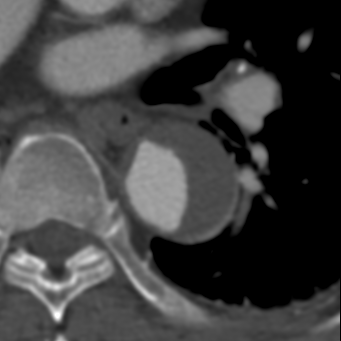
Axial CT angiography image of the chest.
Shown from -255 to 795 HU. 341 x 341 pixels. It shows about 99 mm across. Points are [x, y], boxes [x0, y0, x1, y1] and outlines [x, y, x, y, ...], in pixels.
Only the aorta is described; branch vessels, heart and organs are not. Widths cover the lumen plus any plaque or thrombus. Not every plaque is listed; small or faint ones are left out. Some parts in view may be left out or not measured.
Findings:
Descending thoracic aorta [125, 125, 237, 235]: non-enhancing wall thickening beside a narrowed lumen, 34 x 31 mm. Lumen: outline [142, 141, 158, 146, 162, 157, 178, 159, 184, 167, 186, 202, 174, 230, 162, 230, 147, 221, 130, 202, 125, 179], along the right wall, 40% of the cross-section. Wall thickening: outline [170, 125, 206, 132, 228, 151, 235, 165, 235, 201, 228, 215, 211, 230, 194, 235, 177, 230, 187, 202, 187, 176, 177, 157, 180, 144, 163, 140, 159, 146, 145, 138, 153, 130], on the left side.
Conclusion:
Non-enhancing wall thickening of the descending thoracic aorta.